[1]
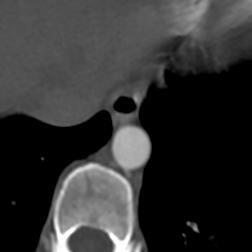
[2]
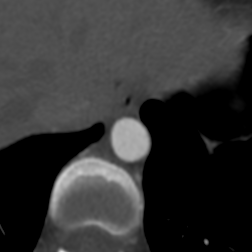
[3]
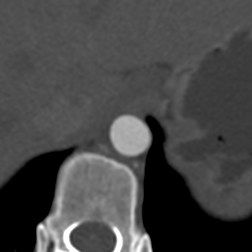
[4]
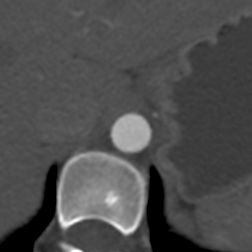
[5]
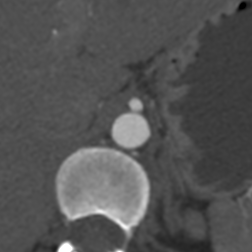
CT angiography of the aorta, axial stack going downward.
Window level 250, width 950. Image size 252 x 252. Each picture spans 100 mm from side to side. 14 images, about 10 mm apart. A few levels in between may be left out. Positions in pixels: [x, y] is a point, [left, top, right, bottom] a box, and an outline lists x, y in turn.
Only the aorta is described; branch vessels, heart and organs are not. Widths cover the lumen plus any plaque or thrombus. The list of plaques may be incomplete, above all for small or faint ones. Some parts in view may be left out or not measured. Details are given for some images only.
Image 1. Aorta [114, 129, 147, 166]: normal, measuring 16 by 14 mm.
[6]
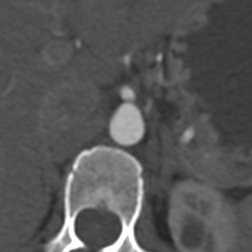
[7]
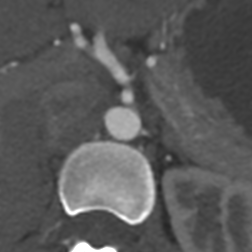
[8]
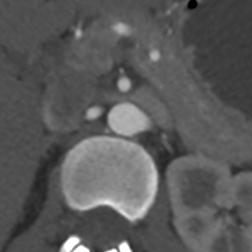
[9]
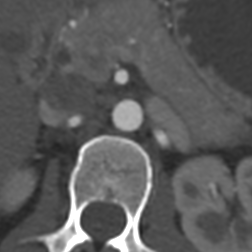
Image 9. Abdominal aorta [114, 102, 140, 128]: normal, diameter about 11 mm.
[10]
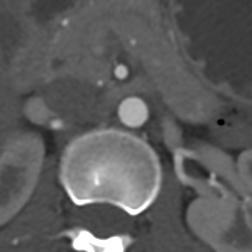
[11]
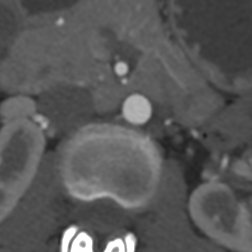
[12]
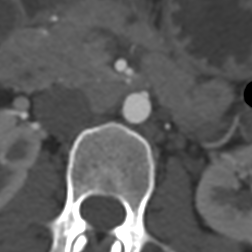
Image 10. Abdominal aorta [121, 100, 145, 124]: normal, 10 x 10 mm.
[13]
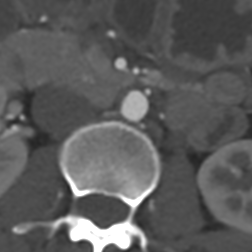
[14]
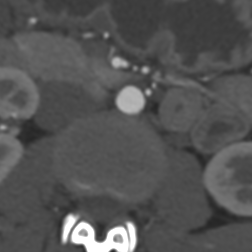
Image 13. Abdominal aorta [123, 93, 145, 119]: normal, 11 x 9 mm.
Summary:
Normal aorta on these images.